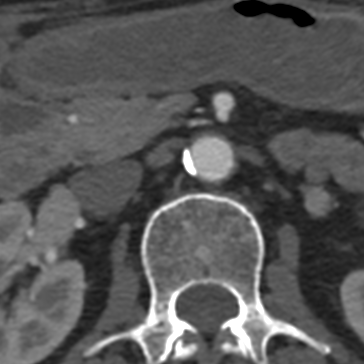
Transverse CT angiogram image through the abdomen.
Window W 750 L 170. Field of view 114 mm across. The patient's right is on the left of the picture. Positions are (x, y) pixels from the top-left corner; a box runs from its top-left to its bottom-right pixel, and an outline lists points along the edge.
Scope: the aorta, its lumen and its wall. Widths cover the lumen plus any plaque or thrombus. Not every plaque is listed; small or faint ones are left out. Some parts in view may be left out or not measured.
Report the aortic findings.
Abdominal aorta (184, 139)-(231, 177): not aneurysmal, dissected or narrowed, about 12 mm wide, cut at a slant. Patent lumen: about 300 HU. Wall calcification: (189, 167), on the right side.